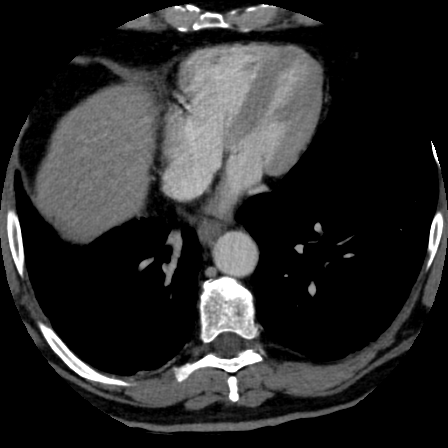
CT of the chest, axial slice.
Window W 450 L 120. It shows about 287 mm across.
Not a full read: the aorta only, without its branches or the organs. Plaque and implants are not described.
Aortic parts shown: descending aorta.
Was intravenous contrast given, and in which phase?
Contrast-enhanced, venous phase. Attenuation in the aorta is near 180 HU.
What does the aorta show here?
No aneurysm or dissection.